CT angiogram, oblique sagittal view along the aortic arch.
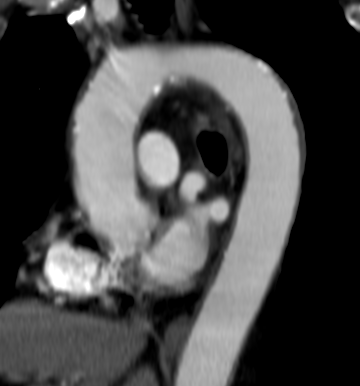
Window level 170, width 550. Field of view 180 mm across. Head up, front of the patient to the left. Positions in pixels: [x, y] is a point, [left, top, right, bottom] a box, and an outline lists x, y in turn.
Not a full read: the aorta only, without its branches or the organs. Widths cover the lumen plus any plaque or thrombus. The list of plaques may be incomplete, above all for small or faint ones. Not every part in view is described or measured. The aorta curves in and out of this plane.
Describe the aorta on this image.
Aorta from the ascending part to the diaphragm outline [111, 48, 237, 51, 265, 63, 296, 106, 303, 165, 289, 232, 224, 385, 176, 385, 174, 374, 194, 311, 236, 227, 249, 179, 245, 136, 233, 106, 209, 82, 193, 75, 164, 82, 141, 109, 132, 134, 135, 193, 152, 216, 148, 230, 95, 230, 77, 193, 73, 130, 87, 81]: not aneurysmal, dissected or narrowed, greatest width here about 30 mm. Non-calcified wall material: [200, 307]; [295, 123]. Wall calcification: [156, 89].